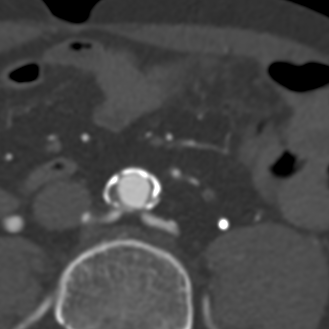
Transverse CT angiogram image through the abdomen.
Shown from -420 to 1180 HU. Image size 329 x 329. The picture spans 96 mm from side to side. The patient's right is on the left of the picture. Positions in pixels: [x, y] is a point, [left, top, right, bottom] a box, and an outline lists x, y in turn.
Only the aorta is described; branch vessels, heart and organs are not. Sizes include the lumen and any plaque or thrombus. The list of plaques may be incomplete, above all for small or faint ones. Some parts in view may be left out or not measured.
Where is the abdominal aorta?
Outline [126, 166, 145, 168, 160, 178, 160, 205, 152, 213, 138, 208, 113, 211, 103, 201, 103, 185, 108, 177].
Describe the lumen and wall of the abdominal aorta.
Contrast-filled lumen: [132, 194], taking 35% of the vessel's area. Wall calcification: [156, 190], nearly circumferential.
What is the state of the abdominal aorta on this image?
Stenosis.
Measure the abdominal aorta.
18 x 14 mm.